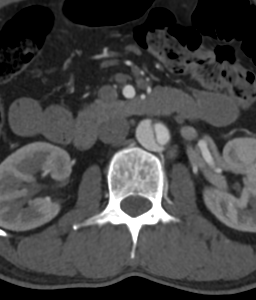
Axial CT angiography image of the abdomen.
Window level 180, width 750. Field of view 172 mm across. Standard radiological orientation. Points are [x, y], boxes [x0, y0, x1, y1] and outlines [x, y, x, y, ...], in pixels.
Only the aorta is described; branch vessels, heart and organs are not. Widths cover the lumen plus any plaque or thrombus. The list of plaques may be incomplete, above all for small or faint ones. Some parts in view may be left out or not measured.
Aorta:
Abdominal aorta [136, 120, 168, 151]: dissection, about 19 mm wide, cut at a slant. True lumen: outline [155, 124, 163, 125, 168, 132, 168, 139, 162, 145, 156, 140], on the left side, about 340 HU. False lumen: [144, 134], on the right side, near 280 HU.
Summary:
Dissection of the abdominal aorta.